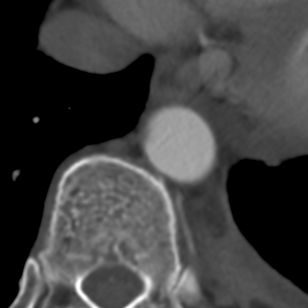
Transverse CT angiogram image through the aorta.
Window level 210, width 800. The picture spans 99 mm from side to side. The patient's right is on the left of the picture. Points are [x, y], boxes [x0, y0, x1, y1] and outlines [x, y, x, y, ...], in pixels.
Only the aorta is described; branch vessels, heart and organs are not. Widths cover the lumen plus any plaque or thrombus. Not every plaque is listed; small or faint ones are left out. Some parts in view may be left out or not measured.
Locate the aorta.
Outline [169, 109, 197, 115, 209, 132, 211, 160, 195, 178, 171, 176, 150, 159, 148, 140, 152, 124].
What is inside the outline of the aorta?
Patent lumen: near 310 HU.
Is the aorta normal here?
Not aneurysmal, dissected or narrowed.
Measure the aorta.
23 x 20 mm.